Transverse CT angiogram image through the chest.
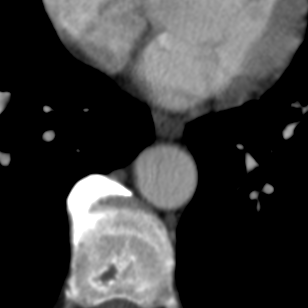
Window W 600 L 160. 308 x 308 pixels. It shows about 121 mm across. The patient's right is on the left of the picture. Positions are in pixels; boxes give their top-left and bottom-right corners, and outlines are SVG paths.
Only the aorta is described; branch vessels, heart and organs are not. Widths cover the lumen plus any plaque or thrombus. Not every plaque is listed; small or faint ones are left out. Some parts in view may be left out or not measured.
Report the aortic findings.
Descending thoracic aorta outline M162 147H174L186 154L195 169V186L191 194L175 206L153 204L138 185L136 163L139 158Z: not aneurysmal, dissected or narrowed, 24 x 23 mm.